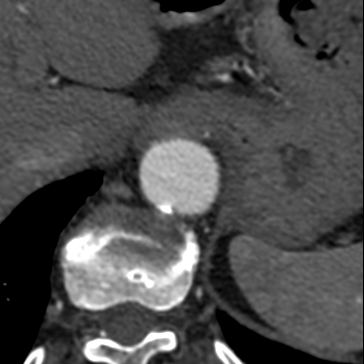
CT angiography of the aorta, axial slice.
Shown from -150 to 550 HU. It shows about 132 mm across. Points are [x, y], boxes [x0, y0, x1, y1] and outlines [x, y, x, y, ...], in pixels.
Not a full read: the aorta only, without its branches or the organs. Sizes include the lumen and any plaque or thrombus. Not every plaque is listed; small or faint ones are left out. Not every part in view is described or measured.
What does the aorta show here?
Aorta [140, 136, 218, 216]: not aneurysmal, dissected or narrowed, about 29 mm across. Patent lumen: near 330 HU. Calcified plaque: [167, 209], on the right posterior side.